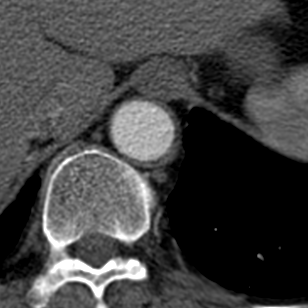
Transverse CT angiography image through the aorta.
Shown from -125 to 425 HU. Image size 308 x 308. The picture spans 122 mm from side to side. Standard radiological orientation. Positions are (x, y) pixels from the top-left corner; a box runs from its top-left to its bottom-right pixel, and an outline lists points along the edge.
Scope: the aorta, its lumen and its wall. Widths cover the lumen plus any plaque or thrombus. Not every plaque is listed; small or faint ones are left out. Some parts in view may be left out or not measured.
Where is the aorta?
(112, 101)-(173, 159).
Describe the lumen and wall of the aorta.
Contrast-filled lumen: near 250 HU.
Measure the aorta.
Diameter about 24 mm.
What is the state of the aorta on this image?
No aneurysm, dissection or stenosis.